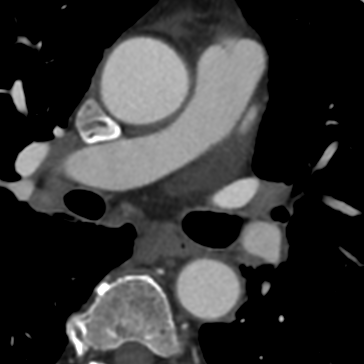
CT angiography of the chest, axial slice.
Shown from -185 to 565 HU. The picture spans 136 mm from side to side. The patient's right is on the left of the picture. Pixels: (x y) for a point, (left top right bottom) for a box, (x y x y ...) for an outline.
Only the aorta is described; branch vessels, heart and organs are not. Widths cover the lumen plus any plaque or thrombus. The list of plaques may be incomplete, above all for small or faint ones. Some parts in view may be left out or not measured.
Aorta:
Ascending aorta outline (132 39 161 42 181 61 186 71 186 92 181 102 170 113 149 122 130 122 116 117 105 104 101 91 103 73 110 55 118 46): single lumen, without aneurysm or stenosis, diameter about 32 mm. Patent lumen: near 330 HU.
Descending thoracic aorta outline (200 260 210 260 228 267 237 280 237 298 219 316 198 316 182 303 178 295 180 274 191 263): single lumen, without aneurysm or stenosis, about 22 mm across.
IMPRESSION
No aneurysm, dissection or stenosis here.